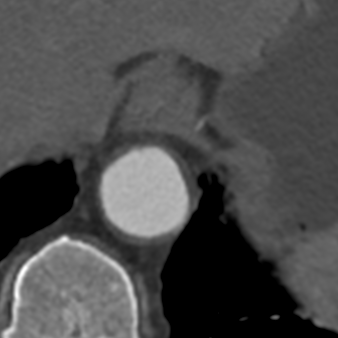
Transverse CT angiogram image through the aorta.
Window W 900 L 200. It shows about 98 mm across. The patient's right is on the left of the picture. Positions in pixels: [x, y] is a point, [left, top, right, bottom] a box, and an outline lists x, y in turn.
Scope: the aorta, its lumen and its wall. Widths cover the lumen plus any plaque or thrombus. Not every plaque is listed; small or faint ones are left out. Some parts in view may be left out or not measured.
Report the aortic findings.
Aorta [103, 148, 187, 234]: single lumen, without aneurysm or stenosis, diameter about 25 mm.